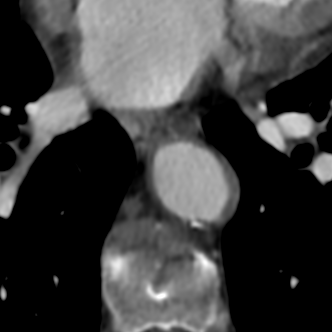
Axial CT angiogram image of the chest.
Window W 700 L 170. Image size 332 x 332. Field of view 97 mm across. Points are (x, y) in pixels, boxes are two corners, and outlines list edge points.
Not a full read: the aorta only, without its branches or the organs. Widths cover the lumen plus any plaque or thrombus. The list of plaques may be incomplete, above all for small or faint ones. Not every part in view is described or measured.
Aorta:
Descending aorta (155, 143)-(227, 225): not aneurysmal, dissected or narrowed, about 19 mm wide, cut at a slant. Lumen: about 270 HU.
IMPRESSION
No aneurysm, dissection or stenosis here.